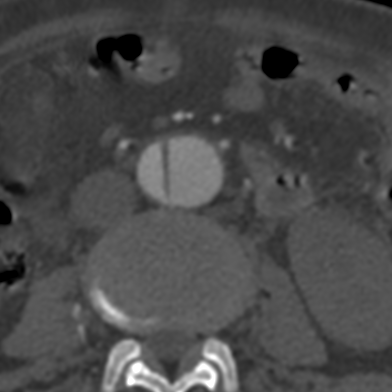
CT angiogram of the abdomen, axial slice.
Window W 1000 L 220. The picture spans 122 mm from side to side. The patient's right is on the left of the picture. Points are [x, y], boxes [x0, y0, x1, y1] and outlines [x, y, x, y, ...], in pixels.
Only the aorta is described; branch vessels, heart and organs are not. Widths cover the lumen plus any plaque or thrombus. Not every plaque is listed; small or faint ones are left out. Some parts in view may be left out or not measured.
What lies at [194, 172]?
False lumen of the abdominal aorta.
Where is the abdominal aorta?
[137, 136, 222, 206].
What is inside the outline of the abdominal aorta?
True lumen: outline [155, 142, 162, 143, 166, 192, 163, 203, 152, 197, 137, 177, 141, 154], on the right side, about 260 HU. False lumen: outline [178, 136, 204, 140, 216, 151, 222, 166, 220, 186, 206, 202, 196, 206, 170, 206, 167, 199, 167, 141], on the left side, near 220 HU.
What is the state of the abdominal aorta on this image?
Dissection, with two lumens.
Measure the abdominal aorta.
27 x 22 mm.